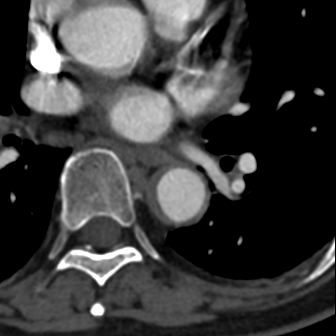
Transverse CT angiogram image through the chest.
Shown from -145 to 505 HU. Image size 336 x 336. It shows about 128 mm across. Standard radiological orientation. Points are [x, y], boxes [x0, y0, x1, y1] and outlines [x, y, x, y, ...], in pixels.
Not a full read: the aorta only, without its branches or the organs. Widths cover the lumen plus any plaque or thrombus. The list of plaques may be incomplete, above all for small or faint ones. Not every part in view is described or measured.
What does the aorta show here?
[{"segment": "descending thoracic aorta", "location": "[149, 165, 207, 222]", "finding": "single lumen, without aneurysm or stenosis", "size": "measuring 22 by 22 mm", "patent lumen": "[181, 196], near 300 HU", "non-calcified wall material": "[154, 200], along the right wall"}]